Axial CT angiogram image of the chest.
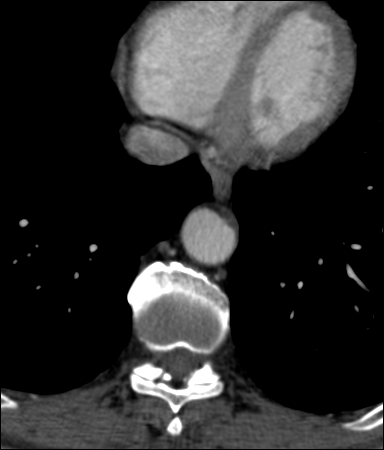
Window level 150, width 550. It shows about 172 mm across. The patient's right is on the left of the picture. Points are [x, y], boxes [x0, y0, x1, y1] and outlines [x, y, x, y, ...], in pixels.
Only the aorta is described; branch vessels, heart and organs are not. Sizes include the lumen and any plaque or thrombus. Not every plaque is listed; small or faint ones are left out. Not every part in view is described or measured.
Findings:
Descending aorta outline [208, 206, 221, 206, 230, 210, 239, 224, 236, 242, 230, 252, 218, 261, 198, 260, 188, 251, 183, 239, 188, 219]: not aneurysmal, dissected or narrowed, measuring 26 by 24 mm. Lumen: near 210 HU. Non-calcified wall material: outline [208, 206, 221, 206, 234, 214, 239, 224, 237, 238, 234, 238, 234, 231, 216, 213, 207, 209], on the left anterior side, near 0 HU.
Conclusion:
No aneurysm, dissection or stenosis here. Atherosclerosis, with non-calcified plaque or thrombus.